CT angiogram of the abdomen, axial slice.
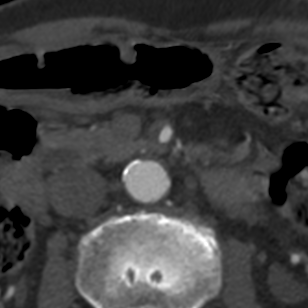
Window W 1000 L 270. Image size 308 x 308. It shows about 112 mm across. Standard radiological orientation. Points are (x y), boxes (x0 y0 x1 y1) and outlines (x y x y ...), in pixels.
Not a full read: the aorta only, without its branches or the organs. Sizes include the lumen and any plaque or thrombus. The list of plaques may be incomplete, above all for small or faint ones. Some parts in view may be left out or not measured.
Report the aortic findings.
Abdominal aorta (122 160 167 199): no aneurysm, dissection or stenosis, 17 x 14 mm. Contrast-filled lumen: near 400 HU. Wall calcification: (126 171), along the right anterior wall.